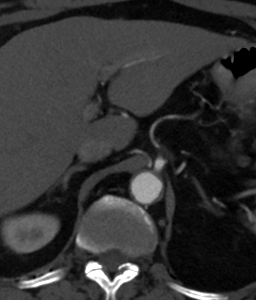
Axial CT angiography image of the aorta.
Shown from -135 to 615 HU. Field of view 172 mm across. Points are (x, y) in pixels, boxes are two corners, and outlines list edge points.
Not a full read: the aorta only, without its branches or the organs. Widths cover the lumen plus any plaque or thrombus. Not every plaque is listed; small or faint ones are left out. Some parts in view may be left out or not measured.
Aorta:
Aorta outline (141, 173) (150, 173) (161, 183) (158, 195) (150, 202) (140, 202) (132, 193) (132, 182): not aneurysmal, dissected or narrowed, measuring 21 by 20 mm.
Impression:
No aneurysm, dissection or stenosis here.